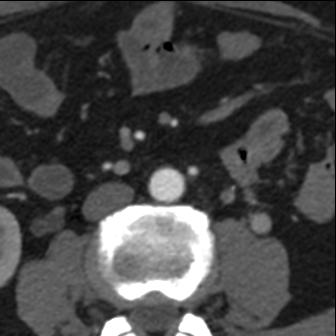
Axial CT angiography image of the abdomen.
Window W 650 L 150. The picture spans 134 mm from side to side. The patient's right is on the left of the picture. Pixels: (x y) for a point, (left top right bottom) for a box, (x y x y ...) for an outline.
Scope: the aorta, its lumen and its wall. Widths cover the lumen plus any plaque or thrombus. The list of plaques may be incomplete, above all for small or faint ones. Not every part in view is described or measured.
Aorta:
Abdominal aorta (151 169 181 199): unremarkable, about 12 mm across. Patent lumen: near 320 HU.
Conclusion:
Normal aorta here.